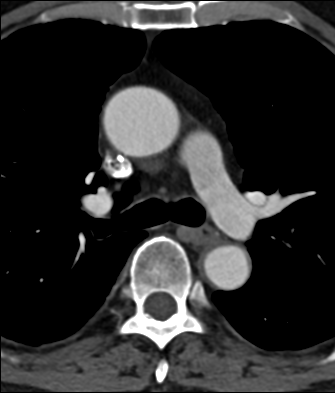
Axial CT angiogram image of the chest.
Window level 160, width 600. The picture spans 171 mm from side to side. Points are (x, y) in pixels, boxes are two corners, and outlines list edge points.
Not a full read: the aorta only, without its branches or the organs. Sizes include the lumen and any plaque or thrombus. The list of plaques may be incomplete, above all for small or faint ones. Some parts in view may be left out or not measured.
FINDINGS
Ascending aorta (105, 88)-(177, 155): borderline in width, below aneurysm size; no dissection or stenosis, measuring 38 by 35 mm.
Descending aorta (199, 242)-(249, 287): not aneurysmal, dissected or narrowed, 26 x 24 mm. Lumen: outline (224, 246) (240, 249) (244, 253) (245, 263) (248, 267) (243, 282) (235, 287) (219, 286) (208, 276) (204, 265) (207, 257) (214, 250). Non-calcified wall material: outline (222, 242) (228, 242) (229, 245) (214, 249) (203, 264) (207, 276) (214, 283) (211, 285) (200, 274) (199, 261) (210, 246), on the right side.
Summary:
Borderline calibre of the ascending aorta. Atherosclerosis, with non-calcified plaque or thrombus.